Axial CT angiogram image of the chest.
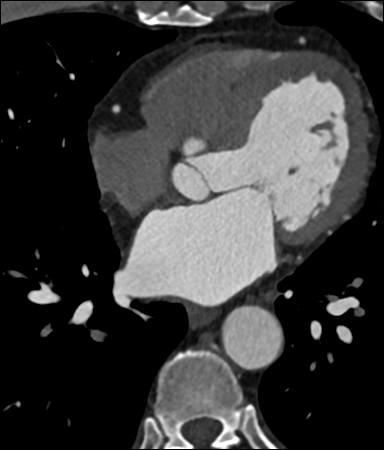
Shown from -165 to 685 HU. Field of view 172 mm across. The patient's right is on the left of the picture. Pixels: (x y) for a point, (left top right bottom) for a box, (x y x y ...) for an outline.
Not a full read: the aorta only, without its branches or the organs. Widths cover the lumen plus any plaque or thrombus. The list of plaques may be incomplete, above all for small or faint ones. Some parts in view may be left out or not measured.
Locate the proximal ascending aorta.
(196 177).
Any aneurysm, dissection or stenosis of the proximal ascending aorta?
No dissection or stenosis seen.
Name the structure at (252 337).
Contrast-filled lumen of the descending thoracic aorta.
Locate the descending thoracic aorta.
Outline (242 306 258 306 268 311 281 329 281 348 278 354 260 368 243 368 225 353 222 326 227 316 235 308).
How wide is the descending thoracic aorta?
About 28 mm across.
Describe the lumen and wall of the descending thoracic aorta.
Contrast-filled lumen: about 350 HU.
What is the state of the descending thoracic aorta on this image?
Not aneurysmal, dissected or narrowed.